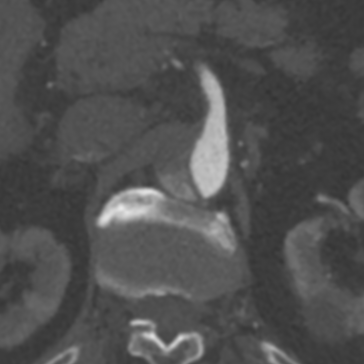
Transverse CT angiogram image through the aorta.
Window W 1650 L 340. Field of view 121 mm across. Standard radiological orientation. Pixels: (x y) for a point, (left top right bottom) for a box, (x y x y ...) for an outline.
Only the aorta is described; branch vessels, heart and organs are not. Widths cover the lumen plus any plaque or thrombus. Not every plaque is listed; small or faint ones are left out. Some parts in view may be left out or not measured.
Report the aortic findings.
Aorta (157 127 228 202): dissected, with a true and a false lumen, measuring 27 by 23 mm. True lumen: outline (204 127 212 127 228 139 226 180 220 190 208 198 199 194 189 172 191 151), on the left side, about 710 HU. False lumen: outline (183 133 198 134 188 161 191 185 173 181 169 174 162 178 157 176 161 149), on the right side, about 70 HU.